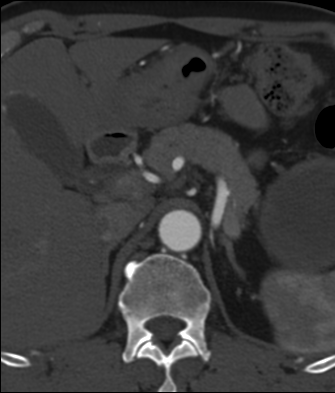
Axial CT angiogram image of the aorta.
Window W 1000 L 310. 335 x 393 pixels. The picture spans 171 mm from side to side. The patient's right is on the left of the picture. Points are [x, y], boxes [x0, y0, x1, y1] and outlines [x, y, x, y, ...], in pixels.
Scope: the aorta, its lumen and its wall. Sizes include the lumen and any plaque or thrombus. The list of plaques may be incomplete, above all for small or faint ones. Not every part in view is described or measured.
Findings:
Aorta [159, 210, 201, 251]: no aneurysm, dissection or stenosis, 22 x 21 mm. Lumen: near 450 HU.
Conclusion:
No aneurysm, dissection or stenosis here.